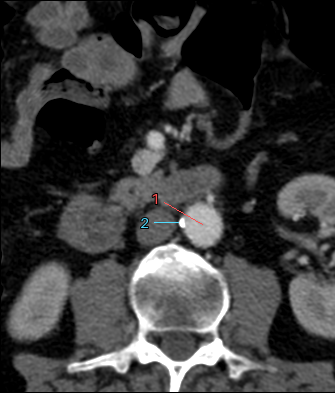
Axial CT angiography image of the abdomen.
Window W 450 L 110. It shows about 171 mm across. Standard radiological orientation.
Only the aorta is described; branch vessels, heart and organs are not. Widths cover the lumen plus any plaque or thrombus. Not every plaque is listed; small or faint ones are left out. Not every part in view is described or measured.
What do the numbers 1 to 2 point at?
1. Patent lumen of the abdominal aorta.
2. Calcified plaque in the abdominal aorta.
No aneurysm, dissection or stenosis here. Atherosclerosis, with calcified plaque.